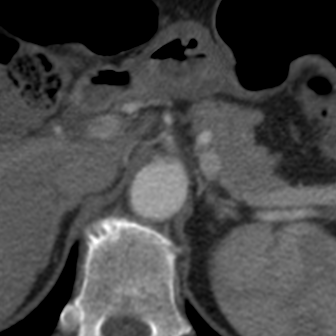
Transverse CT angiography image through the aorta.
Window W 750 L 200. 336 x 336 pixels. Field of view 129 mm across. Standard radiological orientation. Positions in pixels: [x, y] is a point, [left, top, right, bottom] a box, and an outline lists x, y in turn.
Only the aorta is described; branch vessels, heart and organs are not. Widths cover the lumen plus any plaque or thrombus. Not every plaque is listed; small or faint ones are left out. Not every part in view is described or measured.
Findings:
Aorta [131, 159, 186, 218]: no aneurysm, dissection or stenosis, measuring 24 by 20 mm.
IMPRESSION
No aneurysm, dissection or stenosis here.